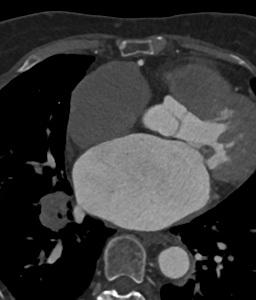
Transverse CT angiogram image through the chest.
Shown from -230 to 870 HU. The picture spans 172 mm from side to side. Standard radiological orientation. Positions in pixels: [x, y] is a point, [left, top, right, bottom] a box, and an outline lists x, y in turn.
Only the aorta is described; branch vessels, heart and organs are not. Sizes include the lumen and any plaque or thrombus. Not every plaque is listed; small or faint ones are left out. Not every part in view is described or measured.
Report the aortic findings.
Descending aorta: [159, 247, 190, 277]
- finding: no aneurysm, dissection or stenosis
- size: about 21 mm across
- lumen: near 420 HU